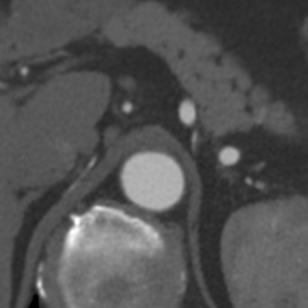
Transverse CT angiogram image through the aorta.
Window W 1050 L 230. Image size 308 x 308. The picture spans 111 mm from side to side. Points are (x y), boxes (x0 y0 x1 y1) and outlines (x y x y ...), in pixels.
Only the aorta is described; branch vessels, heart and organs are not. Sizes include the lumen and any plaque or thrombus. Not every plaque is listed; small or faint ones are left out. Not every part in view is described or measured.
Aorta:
Aorta (121 152 183 209): single lumen, without aneurysm or stenosis, 23 x 21 mm.
Summary:
No aneurysm, dissection or stenosis here.